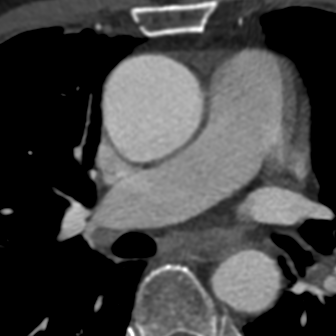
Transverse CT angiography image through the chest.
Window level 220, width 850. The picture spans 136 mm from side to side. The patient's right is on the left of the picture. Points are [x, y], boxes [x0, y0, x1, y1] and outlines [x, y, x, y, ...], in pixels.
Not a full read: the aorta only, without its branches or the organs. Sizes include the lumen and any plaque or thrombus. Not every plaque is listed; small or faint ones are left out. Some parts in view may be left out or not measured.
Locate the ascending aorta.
[103, 55, 203, 162].
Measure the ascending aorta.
About 42 mm across.
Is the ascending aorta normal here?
Mildly dilated; no dissection or stenosis.
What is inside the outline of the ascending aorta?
Patent lumen: about 370 HU.
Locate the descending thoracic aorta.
[212, 251, 279, 311].
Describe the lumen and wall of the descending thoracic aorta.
Patent lumen: about 330 HU.
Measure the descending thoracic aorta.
Diameter about 26 mm.
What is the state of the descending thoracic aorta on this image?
No aneurysm, dissection or stenosis.